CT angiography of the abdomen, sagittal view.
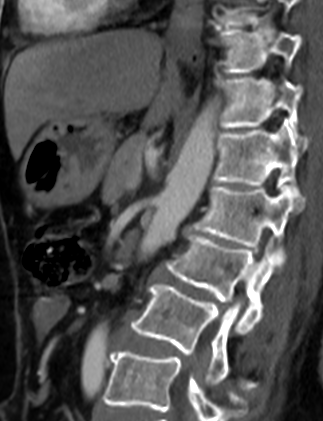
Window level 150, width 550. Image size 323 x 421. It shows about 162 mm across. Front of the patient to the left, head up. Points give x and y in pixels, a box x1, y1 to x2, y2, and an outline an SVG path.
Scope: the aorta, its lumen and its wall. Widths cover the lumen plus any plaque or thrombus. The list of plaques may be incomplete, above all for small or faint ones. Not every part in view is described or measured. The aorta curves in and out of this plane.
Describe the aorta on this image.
Abdominal aorta outline M203 114H211L209 128L212 160L200 191L192 206L177 223L170 238L163 239L152 250H144V240L159 208L158 200L169 184V175L177 166L190 134L199 123V119L204 118Z: single lumen, without aneurysm or stenosis, up to about 16 mm wide on this picture.
Abdominal aorta x1=83 y1=331 x2=104 y2=376: single lumen, without aneurysm or stenosis, only partly in this plane.